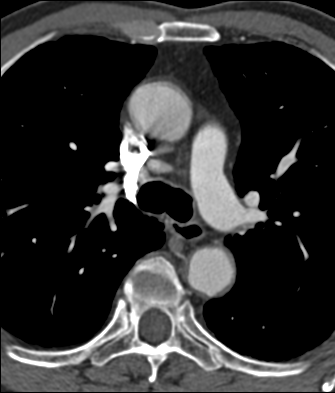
CT angiography of the chest, axial slice.
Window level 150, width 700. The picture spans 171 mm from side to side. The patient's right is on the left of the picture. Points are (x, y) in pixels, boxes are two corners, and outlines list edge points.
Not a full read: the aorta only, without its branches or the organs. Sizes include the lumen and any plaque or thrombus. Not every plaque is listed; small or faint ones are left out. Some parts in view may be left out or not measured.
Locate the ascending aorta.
Outline (152, 83) (171, 84) (188, 99) (190, 120) (180, 138) (160, 138) (145, 133) (135, 123) (130, 112) (130, 98) (139, 86).
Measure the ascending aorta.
Measuring 33 by 28 mm.
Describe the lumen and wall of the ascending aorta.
Contrast-filled lumen: about 250 HU.
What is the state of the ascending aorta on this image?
No aneurysm, dissection or stenosis.
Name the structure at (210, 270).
Contrast-filled lumen of the descending thoracic aorta.
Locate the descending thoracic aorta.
Outline (204, 248) (221, 248) (230, 259) (233, 268) (233, 277) (230, 283) (221, 292) (211, 296) (195, 292) (185, 278) (186, 261) (191, 254).
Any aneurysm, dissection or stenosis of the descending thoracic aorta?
No aneurysm, dissection or stenosis.
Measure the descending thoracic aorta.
Measuring 26 by 25 mm.
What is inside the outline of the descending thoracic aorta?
Contrast-filled lumen: about 260 HU.